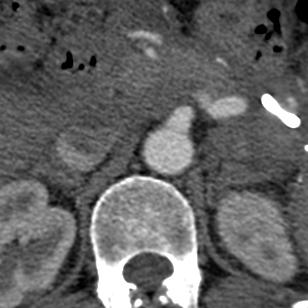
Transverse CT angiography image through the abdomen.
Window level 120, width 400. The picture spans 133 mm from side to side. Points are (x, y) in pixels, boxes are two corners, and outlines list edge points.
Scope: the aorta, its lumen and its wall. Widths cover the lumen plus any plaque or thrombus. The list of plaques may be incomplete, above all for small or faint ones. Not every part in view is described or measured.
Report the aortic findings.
Abdominal aorta (145, 124)-(192, 174): no aneurysm, dissection or stenosis, measuring 22 by 21 mm.